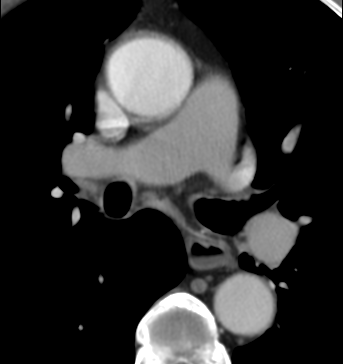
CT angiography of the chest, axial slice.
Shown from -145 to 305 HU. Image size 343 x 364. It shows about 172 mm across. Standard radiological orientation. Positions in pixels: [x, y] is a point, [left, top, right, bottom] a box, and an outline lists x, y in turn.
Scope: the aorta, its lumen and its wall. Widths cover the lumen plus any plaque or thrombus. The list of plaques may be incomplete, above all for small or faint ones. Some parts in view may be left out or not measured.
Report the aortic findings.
Ascending aorta outline [135, 38, 158, 38, 172, 42, 185, 54, 191, 67, 191, 83, 188, 91, 180, 104, 163, 116, 142, 116, 127, 110, 110, 92, 107, 83, 108, 60, 119, 46]: mild dilatation, diameter about 41 mm. Lumen: near 210 HU.
Descending aorta outline [237, 271, 251, 271, 261, 276, 270, 283, 274, 290, 272, 321, 261, 333, 252, 337, 245, 337, 225, 326, 216, 310, 218, 291]: wider than usual, diameter about 31 mm. Lumen: near 160 HU. Non-calcified plaque or thrombus: outline [237, 271, 251, 271, 266, 279, 274, 294, 271, 295, 253, 274, 236, 275], on the left anterior side, about 50 HU.